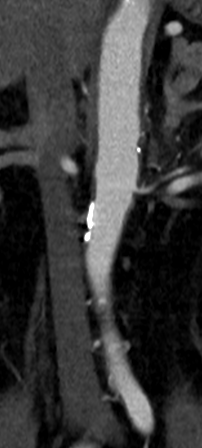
Coronal CT angiography reformat of the abdominal aorta.
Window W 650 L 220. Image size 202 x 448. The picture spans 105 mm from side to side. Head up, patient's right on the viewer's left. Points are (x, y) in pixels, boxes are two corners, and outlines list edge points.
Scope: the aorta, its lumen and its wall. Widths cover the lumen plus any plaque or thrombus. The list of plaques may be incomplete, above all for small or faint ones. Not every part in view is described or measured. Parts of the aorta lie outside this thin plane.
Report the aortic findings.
Aorta from the descending thoracic part to the abdominal part outline (119, 0) (147, 0) (149, 7) (141, 38) (137, 84) (137, 130) (141, 135) (136, 141) (136, 188) (121, 220) (104, 281) (105, 289) (96, 292) (89, 272) (89, 245) (84, 240) (89, 231) (92, 201) (97, 195) (102, 50) (105, 31): not aneurysmal, dissected or narrowed, up to about 21 mm wide on this picture. Calcified plaque: (87, 236); (127, 0); (138, 150).
Abdominal aorta outline (108, 340) (117, 341) (119, 347) (116, 349) (121, 353) (124, 367) (145, 396) (145, 400) (125, 400) (113, 382) (111, 376) (113, 364) (107, 347): no aneurysm, dissection or stenosis, cut off-center by this plane.